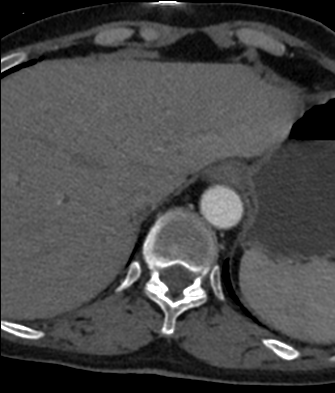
CT angiography of the aorta, axial slice.
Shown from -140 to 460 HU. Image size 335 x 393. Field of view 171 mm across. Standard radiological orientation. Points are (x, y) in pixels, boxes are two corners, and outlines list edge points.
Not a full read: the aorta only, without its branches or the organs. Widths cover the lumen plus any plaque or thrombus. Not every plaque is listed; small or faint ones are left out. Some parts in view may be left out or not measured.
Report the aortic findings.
Aorta: (202, 186)-(241, 227)
- finding: no aneurysm, dissection or stenosis
- size: measuring 22 by 20 mm
- lumen: about 260 HU